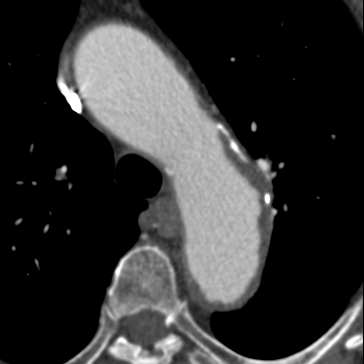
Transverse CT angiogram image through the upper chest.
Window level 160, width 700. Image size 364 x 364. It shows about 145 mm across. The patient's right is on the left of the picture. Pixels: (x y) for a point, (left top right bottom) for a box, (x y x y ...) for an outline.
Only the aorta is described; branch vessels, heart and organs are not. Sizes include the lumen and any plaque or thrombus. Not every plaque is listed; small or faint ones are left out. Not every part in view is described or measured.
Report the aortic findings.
Aortic arch outline (107 25 130 27 148 38 187 82 203 114 225 127 267 184 269 240 261 272 250 296 235 306 212 308 193 298 184 275 188 239 173 178 162 169 158 157 104 125 80 94 75 55 90 32): wider than usual, cut lengthwise, about 36 mm wide. Non-calcified wall material: (253 176); (263 230). Calcified plaque: (234 146); (267 198).